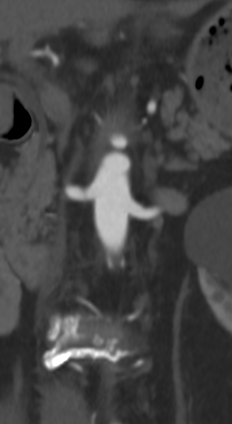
Coronal CT angiogram reformat of the abdominal aorta.
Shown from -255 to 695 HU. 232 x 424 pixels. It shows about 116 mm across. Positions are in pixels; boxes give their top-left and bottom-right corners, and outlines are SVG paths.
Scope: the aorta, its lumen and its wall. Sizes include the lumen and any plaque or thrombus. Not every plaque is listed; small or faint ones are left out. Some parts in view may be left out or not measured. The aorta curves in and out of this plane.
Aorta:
Abdominal aorta outline M110 153H122L128 159L129 167L126 171L128 190L131 199L139 206L138 212H132L127 217L124 239L116 251H111L99 236L95 221V201L92 197L85 196V191L94 180L104 157Z: normal, greatest width here about 18 mm.
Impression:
Normal aorta here.